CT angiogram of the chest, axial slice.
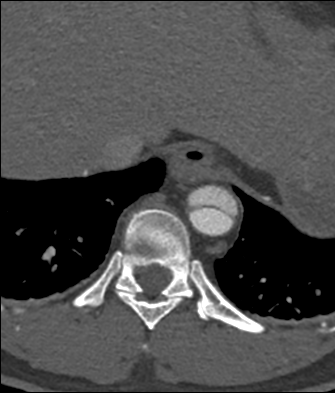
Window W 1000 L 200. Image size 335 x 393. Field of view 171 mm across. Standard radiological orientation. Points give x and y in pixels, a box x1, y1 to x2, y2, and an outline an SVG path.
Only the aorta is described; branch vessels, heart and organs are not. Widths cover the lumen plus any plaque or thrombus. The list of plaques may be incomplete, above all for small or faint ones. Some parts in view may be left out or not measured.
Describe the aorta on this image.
[{"segment": "descending aorta", "location": "x1=189 y1=186 x2=236 y2=235", "finding": "dissection", "size": "about 25 mm across", "true lumen": "(x=212, y=221), on the posterior side, about 400 HU", "false lumen": "outline M206 186L219 187L224 190L235 201L236 213L229 214L215 205L198 206L190 203L189 195Z, along the anterior wall, about 340 HU"}]